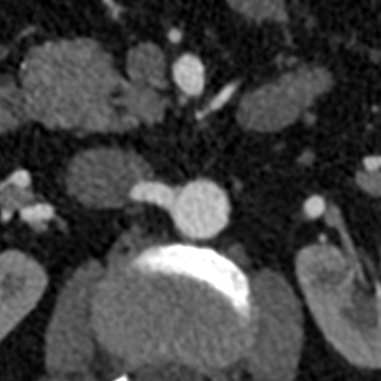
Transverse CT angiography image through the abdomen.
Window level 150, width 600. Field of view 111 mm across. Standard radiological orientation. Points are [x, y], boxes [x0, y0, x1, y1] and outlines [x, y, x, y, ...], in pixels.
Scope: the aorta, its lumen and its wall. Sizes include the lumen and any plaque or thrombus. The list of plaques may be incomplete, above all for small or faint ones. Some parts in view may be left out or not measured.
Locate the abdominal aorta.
[170, 182, 226, 236].
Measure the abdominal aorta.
Diameter about 16 mm.
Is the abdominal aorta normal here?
Normal.
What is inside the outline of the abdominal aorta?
Contrast-filled lumen: about 280 HU.